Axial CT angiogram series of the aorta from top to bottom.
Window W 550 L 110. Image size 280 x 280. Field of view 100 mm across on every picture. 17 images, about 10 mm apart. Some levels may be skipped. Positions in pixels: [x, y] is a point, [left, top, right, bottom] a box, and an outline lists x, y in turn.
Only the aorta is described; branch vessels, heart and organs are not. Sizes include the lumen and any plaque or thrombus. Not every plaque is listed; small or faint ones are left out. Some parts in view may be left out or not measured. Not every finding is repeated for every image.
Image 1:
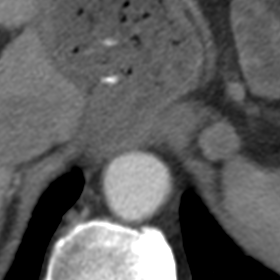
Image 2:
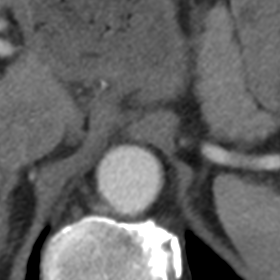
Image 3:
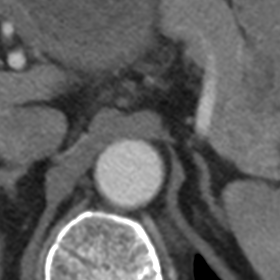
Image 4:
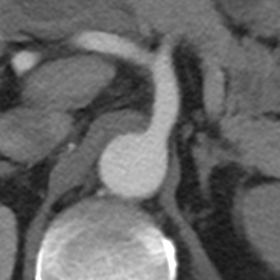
Image 4. Aorta outline [129, 133, 154, 135, 166, 154, 164, 176, 145, 196, 122, 196, 113, 192, 100, 174, 100, 158, 105, 147, 117, 135]: single lumen, without aneurysm or stenosis, 25 x 23 mm.
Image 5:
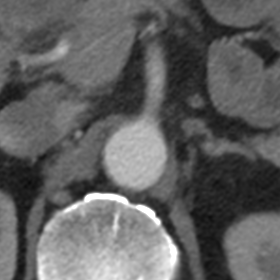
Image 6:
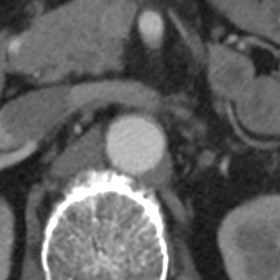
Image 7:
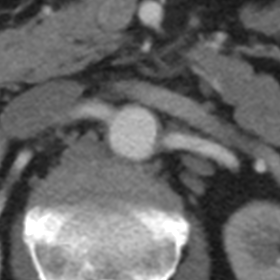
Image 6. Abdominal aorta outline [124, 117, 147, 118, 164, 139, 159, 162, 141, 174, 123, 172, 107, 154, 107, 132]: single lumen, without aneurysm or stenosis, 21 x 20 mm.
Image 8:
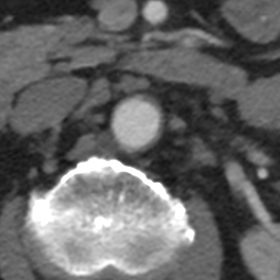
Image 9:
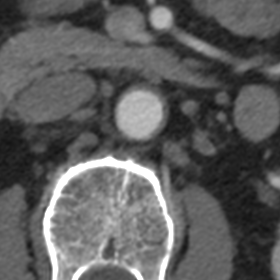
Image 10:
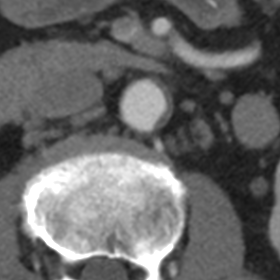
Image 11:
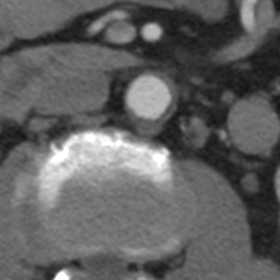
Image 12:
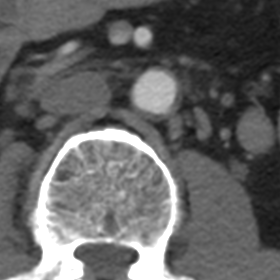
Image 11. Abdominal aorta outline [142, 75, 166, 79, 176, 93, 176, 107, 160, 125, 145, 125, 128, 110, 128, 90]: no aneurysm, dissection or stenosis, measuring 18 by 18 mm. Patent lumen: [148, 96]. Non-calcified wall material: [166, 115], along the left posterior wall.
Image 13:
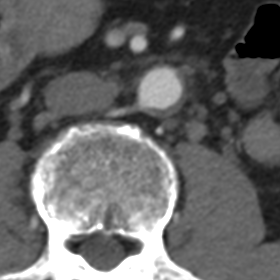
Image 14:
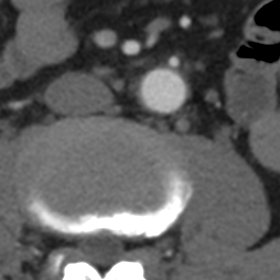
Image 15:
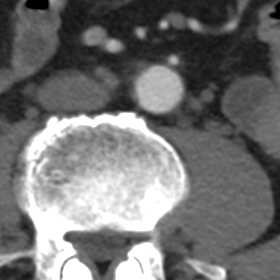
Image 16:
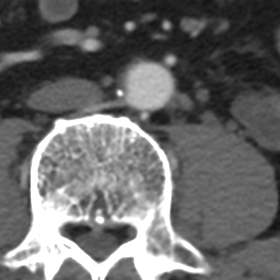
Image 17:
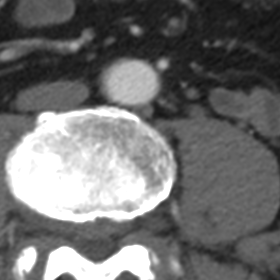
Image 17. Abdominal aorta outline [126, 60, 147, 64, 157, 76, 157, 91, 146, 102, 124, 104, 104, 97, 98, 89, 100, 73]: single lumen, without aneurysm or stenosis, short axis about 16 mm (oblique cut). Non-calcified wall material: [102, 87], on the right side.
Impression:
No aneurysm, dissection or stenosis on these images. Atherosclerosis, with calcified and non-calcified wall material.